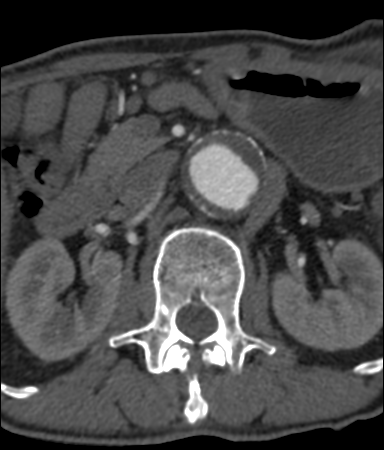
Axial CT angiogram image of the abdomen.
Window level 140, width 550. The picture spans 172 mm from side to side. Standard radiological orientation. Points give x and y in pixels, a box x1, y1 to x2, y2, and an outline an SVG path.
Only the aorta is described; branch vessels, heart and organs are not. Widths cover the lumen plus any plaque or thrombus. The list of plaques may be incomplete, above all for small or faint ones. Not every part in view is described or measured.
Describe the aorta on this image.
Abdominal aorta x1=182 y1=132 x2=266 y2=221: aneurysmal, measuring 39 by 38 mm. Patent lumen: outline M213 144L224 146L239 156L257 179L254 192L242 207L234 209L213 203L197 190L192 180L191 159L202 149Z, near 250 HU. Non-calcified wall material: (x=240, y=145).